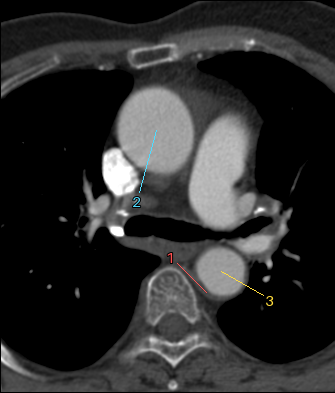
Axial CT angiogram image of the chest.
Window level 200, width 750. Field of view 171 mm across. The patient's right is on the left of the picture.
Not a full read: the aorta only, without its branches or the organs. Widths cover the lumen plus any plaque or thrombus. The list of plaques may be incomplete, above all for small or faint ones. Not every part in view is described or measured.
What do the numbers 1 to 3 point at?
1. Non-calcified plaque or thrombus in the descending aorta.
2. Contrast-filled lumen of the ascending aorta.
3. Contrast-filled lumen of the descending aorta.
Borderline calibre of the ascending aorta. Atherosclerosis, with non-calcified plaque or thrombus.